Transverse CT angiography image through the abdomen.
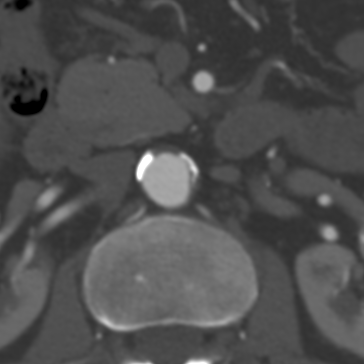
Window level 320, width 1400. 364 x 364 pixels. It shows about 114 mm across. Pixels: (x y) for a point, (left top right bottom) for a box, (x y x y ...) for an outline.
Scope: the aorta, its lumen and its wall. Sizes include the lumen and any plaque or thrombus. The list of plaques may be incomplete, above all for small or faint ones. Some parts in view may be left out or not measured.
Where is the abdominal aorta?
Outline (158 147 181 149 201 166 199 185 178 206 158 204 134 178 138 156).
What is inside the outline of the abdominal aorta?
Lumen: (168 181), near 520 HU. Wall calcification: (145 161), along the right anterior wall; (193 168), on the left anterior side.
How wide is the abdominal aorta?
21 x 18 mm.
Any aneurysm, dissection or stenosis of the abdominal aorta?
Single lumen, without aneurysm or stenosis.